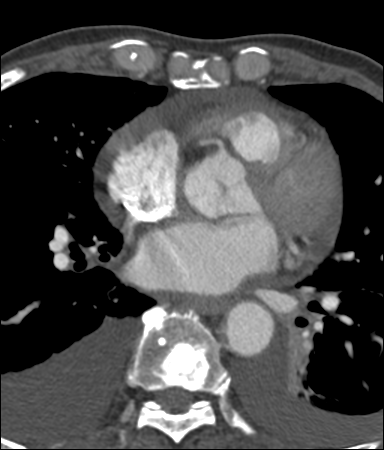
CT angiogram of the chest, axial slice.
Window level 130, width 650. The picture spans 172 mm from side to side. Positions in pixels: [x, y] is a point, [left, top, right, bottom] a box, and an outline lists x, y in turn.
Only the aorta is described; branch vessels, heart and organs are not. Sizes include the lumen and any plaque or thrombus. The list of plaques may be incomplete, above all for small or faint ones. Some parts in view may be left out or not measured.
Aorta:
Descending thoracic aorta [222, 303, 272, 353]: single lumen, without aneurysm or stenosis, measuring 23 by 21 mm.
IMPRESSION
No aneurysm, dissection or stenosis here.